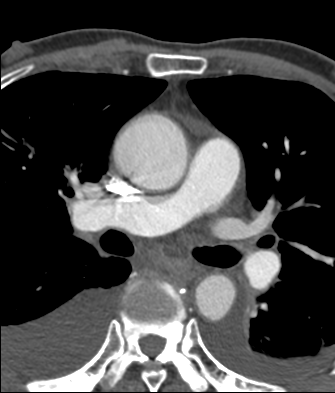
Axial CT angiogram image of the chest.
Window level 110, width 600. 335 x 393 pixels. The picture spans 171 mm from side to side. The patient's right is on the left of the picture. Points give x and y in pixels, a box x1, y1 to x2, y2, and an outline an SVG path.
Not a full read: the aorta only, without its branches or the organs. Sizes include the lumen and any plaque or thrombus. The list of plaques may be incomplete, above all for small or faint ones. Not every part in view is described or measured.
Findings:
Proximal ascending aorta x1=118 y1=115 x2=186 y2=189: borderline calibre; not dissected or narrowed, 38 x 35 mm.
Descending thoracic aorta x1=197 y1=276 x2=233 y2=317: not aneurysmal, dissected or narrowed, 22 x 18 mm.
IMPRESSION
Borderline calibre of the proximal ascending aorta.